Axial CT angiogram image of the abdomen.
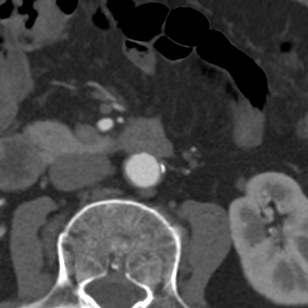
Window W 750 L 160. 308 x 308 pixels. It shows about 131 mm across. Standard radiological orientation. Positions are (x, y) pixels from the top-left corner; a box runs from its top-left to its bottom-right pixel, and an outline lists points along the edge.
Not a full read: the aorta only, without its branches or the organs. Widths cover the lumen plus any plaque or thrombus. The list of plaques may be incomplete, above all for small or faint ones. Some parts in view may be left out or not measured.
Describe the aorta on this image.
Abdominal aorta (127, 152)-(164, 188): not aneurysmal, dissected or narrowed, 16 x 16 mm. Patent lumen: outline (142, 152) (152, 156) (161, 167) (155, 183) (147, 186) (137, 185) (127, 173) (127, 162) (135, 154), near 340 HU. Wall calcification: (162, 167), along the left wall.